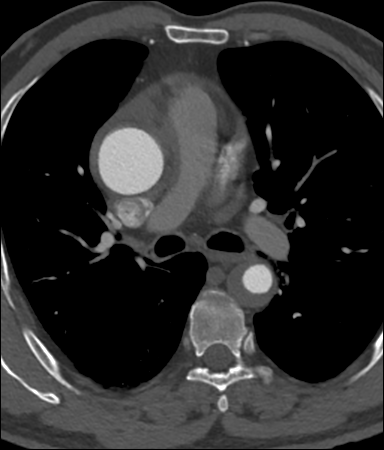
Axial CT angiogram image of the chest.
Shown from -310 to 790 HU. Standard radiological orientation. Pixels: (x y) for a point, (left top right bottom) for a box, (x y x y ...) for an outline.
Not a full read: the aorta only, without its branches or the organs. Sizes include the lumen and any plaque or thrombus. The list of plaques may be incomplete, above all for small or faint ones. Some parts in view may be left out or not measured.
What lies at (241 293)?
False lumen of the descending thoracic aorta.
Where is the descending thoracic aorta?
(231 264 275 303).
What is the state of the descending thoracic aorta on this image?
Dissected, with a true and a false lumen.
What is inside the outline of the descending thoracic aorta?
True lumen: (257 278), on the left anterior side, about 520 HU. False lumen: (241 293), on the right posterior side, about 50 HU.